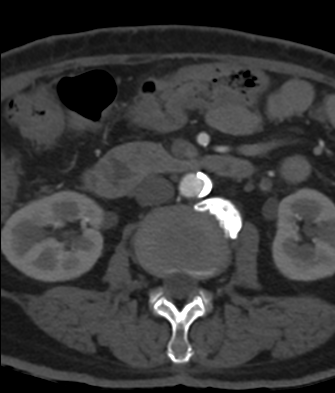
CT angiogram of the abdomen, axial slice.
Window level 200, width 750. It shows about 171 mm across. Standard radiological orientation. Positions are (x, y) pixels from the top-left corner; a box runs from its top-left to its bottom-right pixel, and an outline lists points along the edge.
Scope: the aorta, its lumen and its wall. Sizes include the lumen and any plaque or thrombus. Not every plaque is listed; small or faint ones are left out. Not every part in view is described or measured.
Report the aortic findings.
Abdominal aorta: (181, 172)-(211, 197)
- finding: no aneurysm, dissection or stenosis
- size: 16 x 13 mm
- contrast-filled lumen: outline (189, 174) (194, 174) (203, 181) (199, 193) (186, 195) (181, 190) (181, 182), on the right side, near 300 HU
- wall calcification: (202, 176), on the left anterior side